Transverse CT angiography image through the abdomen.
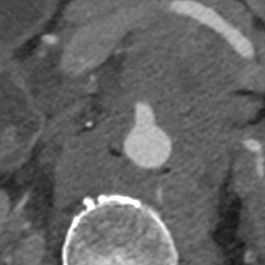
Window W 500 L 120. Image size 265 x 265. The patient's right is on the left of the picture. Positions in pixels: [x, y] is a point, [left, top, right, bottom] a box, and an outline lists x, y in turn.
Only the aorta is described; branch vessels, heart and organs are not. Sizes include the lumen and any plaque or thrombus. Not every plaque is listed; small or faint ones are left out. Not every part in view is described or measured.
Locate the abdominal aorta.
[125, 120, 170, 167].
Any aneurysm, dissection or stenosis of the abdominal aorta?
Not aneurysmal, dissected or narrowed.
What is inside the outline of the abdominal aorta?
Contrast-filled lumen: about 230 HU.